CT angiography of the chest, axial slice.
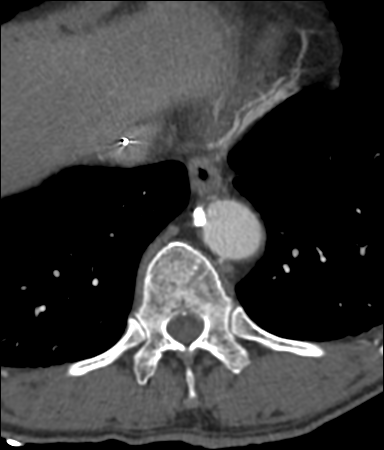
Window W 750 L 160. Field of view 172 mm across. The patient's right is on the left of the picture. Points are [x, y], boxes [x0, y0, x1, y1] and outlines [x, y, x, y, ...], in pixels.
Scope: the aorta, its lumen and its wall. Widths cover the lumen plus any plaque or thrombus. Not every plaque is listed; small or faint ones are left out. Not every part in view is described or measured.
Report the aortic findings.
Descending thoracic aorta [192, 201, 263, 260]: not aneurysmal, dissected or narrowed, about 24 mm wide, cut at a slant. Calcified plaque: [199, 221], on the right anterior side.